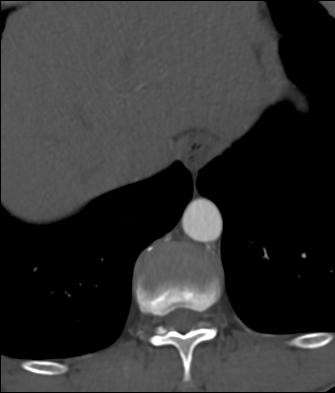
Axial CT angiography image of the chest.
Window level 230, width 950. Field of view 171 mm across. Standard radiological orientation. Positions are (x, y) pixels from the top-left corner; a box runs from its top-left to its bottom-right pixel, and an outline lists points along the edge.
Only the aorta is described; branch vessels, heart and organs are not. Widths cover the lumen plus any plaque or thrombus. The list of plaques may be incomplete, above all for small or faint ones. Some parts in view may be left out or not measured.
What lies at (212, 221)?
Lumen of the descending thoracic aorta.
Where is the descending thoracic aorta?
(182, 199)-(220, 241).
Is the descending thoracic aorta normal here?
Single lumen, without aneurysm or stenosis.
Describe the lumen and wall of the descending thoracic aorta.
Lumen: near 390 HU.
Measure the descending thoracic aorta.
22 x 20 mm.